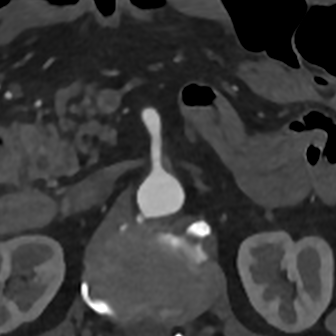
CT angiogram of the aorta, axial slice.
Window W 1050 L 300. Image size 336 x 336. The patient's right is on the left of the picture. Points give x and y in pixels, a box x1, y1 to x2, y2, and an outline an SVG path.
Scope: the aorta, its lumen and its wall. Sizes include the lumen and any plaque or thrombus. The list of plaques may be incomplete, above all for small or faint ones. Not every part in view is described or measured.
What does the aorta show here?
Aorta: x1=137 y1=169 x2=181 y2=215
- finding: no aneurysm, dissection or stenosis